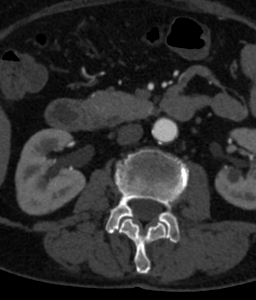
Axial CT angiography image of the abdomen.
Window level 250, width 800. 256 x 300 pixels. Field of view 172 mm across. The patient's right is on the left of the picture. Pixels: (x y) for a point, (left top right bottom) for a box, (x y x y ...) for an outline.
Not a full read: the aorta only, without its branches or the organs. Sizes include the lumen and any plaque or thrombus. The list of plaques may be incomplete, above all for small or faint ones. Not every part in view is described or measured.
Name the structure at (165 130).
Patent lumen of the abdominal aorta.
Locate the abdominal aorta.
(152 118 177 144).
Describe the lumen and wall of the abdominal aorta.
Patent lumen: about 400 HU.
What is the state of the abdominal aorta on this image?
No aneurysm, dissection or stenosis.
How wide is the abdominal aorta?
About 17 mm across.